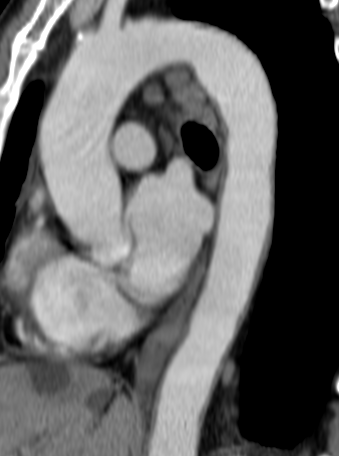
CT angiogram, oblique sagittal view along the aortic arch.
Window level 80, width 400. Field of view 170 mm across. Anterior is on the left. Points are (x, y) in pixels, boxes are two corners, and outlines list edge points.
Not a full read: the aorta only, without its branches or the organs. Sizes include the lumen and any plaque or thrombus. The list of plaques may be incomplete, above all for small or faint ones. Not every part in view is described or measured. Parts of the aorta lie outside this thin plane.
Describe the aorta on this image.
Aorta from the ascending part to the diaphragm: outline (107, 16) (199, 21) (226, 31) (254, 54) (276, 106) (267, 252) (237, 315) (215, 387) (197, 415) (196, 455) (150, 451) (168, 366) (202, 297) (219, 220) (227, 131) (193, 65) (148, 70) (121, 102) (107, 139) (119, 217) (62, 217) (44, 171) (43, 118) (72, 55) (73, 38)
- finding: borderline calibre in the ascending part; not dissected or narrowed
- size: up to about 36 mm wide on this picture
- non-calcified wall material: outline (220, 361) (223, 364) (218, 379) (214, 381) (213, 377); outline (268, 228) (271, 233) (266, 256) (257, 279) (254, 281) (255, 269); (272, 178)